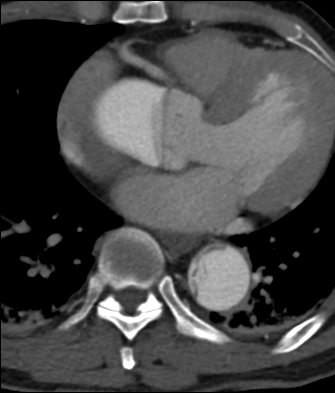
Axial CT angiography image of the chest.
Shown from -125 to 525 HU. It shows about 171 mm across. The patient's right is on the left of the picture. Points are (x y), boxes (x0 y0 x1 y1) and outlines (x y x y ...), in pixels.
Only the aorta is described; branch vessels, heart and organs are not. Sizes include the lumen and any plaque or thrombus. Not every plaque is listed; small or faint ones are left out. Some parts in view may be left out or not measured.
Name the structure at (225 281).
False lumen of the descending aorta.
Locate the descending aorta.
(189 244 248 309).
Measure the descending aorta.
About 32 mm across.
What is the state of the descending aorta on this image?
Dissection, with two lumens.
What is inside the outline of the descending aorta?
True lumen: (193 266), on the right side, near 290 HU. False lumen: (225 281), about 310 HU.